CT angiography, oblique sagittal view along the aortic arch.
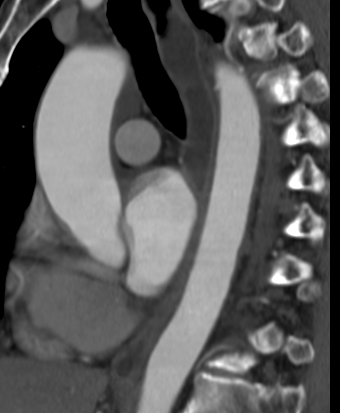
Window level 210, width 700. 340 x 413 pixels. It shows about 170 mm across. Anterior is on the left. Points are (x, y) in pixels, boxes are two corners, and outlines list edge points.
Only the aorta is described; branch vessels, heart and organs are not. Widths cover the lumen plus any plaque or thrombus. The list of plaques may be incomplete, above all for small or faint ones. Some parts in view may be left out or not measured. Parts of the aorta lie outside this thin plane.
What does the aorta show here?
Ascending aorta (37, 48)-(123, 242): slightly wide (borderline), with no dissection or stenosis, greatest width here about 36 mm.
Aorta from the descending thoracic part to the diaphragm outline (226, 67) (243, 77) (258, 117) (259, 144) (244, 227) (234, 254) (228, 287) (217, 315) (171, 399) (169, 407) (166, 412) (139, 412) (151, 356) (182, 303) (205, 229) (215, 171) (218, 167) (218, 148) (221, 138) (222, 89) (218, 85) (218, 73): not aneurysmal, dissected or narrowed, up to about 20 mm wide on this picture.